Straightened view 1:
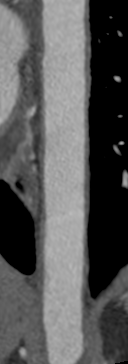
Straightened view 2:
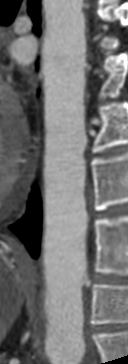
Straightened (curved planar) CT angiography reformats of the aorta in two planes at right angles.
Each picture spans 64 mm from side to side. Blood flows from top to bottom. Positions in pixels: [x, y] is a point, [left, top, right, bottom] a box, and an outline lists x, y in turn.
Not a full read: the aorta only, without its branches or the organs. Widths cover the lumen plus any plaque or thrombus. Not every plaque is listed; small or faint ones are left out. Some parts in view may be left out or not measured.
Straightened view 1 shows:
Aorta from the descending thoracic part to the diaphragm [42, 0, 85, 363]: normal, up to about 21 mm wide on this picture.
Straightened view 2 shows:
Aorta from the descending thoracic part to the diaphragm [41, 0, 88, 363]: normal, up to about 22 mm wide on this picture.
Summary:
Normal aorta here.